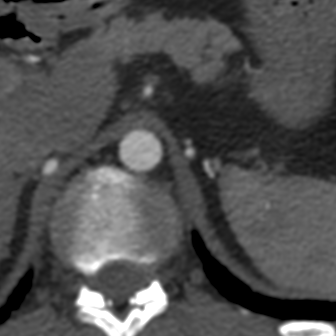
Transverse CT angiography image through the aorta.
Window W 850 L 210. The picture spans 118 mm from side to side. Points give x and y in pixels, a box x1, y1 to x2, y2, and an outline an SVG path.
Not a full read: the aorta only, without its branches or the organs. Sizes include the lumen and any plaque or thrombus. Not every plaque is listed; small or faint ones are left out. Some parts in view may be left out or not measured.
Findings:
Aorta x1=121 y1=132 x2=158 y2=169: no aneurysm, dissection or stenosis, diameter about 13 mm.
Conclusion:
No aneurysm, dissection or stenosis here.